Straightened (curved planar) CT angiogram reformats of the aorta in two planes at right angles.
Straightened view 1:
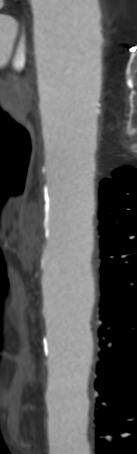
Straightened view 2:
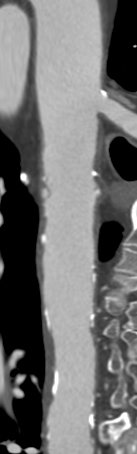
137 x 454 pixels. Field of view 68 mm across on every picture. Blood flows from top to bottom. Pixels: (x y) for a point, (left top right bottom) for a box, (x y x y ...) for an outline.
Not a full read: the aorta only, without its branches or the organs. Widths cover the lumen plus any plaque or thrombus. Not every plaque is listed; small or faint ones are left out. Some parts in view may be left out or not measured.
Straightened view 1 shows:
Aorta from the ascending part to the descending thoracic part (31 0 104 453): no aneurysm, dissection or stenosis, up to about 33 mm wide on this picture. Non-calcified wall material: (89 428); outline (90 371 93 372 91 401 88 400 86 391); outline (92 309 96 311 93 333 90 331 89 324). Calcified plaque: (46 197); (46 349).
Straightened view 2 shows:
Aorta from the ascending part to the descending thoracic part (31 0 115 453): not aneurysmal, dissected or narrowed, up to about 32 mm wide on this picture. Non-calcified wall material: (50 352); (92 332). Calcified plaque: (46 313); (54 388); (91 418).
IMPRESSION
No aneurysm, dissection or stenosis here. Atherosclerosis, with calcified and non-calcified wall material.